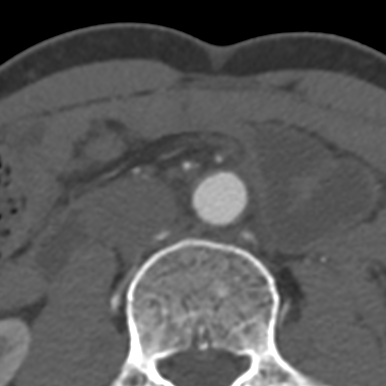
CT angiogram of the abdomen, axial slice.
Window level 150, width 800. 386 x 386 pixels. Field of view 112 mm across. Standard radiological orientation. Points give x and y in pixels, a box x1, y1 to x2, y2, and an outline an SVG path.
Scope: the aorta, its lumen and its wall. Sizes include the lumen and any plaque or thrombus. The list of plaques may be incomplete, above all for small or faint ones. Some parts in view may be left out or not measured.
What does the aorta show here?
Abdominal aorta x1=196 y1=173 x2=243 y2=220: normal, about 14 mm across. Contrast-filled lumen: near 310 HU.